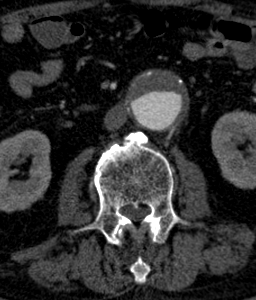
Axial CT angiography image of the abdomen.
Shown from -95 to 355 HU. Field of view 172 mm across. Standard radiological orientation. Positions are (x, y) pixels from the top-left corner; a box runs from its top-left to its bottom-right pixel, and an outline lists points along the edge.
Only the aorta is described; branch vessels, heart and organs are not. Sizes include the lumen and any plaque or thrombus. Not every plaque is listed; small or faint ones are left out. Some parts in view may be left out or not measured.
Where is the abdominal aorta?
(127, 69)-(187, 129).
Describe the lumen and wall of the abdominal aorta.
Patent lumen: outline (155, 91) (174, 92) (180, 95) (181, 102) (178, 113) (173, 121) (162, 129) (152, 129) (142, 125) (136, 118) (131, 106) (132, 101), on the posterior side, about 200 HU. Non-calcified plaque or thrombus: (160, 81), along the anterior wall.
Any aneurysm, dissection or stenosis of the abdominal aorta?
Aneurysmal dilatation.
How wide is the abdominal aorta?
Measuring 41 by 41 mm.